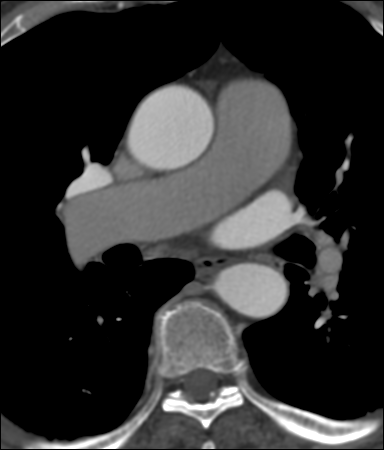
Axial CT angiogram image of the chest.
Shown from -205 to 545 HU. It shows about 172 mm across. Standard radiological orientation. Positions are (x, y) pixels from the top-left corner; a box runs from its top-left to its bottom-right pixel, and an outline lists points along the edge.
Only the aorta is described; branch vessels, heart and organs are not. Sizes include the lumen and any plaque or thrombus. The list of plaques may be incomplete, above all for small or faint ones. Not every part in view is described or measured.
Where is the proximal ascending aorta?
(131, 89)-(210, 167).
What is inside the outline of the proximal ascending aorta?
Contrast-filled lumen: near 310 HU.
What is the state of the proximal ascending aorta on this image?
Slightly wide (borderline), with no dissection or stenosis.
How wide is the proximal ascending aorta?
38 x 33 mm.
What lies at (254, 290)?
Contrast-filled lumen of the descending thoracic aorta.
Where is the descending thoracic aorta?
(216, 266)-(285, 315).
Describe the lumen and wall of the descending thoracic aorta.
Contrast-filled lumen: about 300 HU.
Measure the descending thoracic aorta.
Short axis about 22 mm (oblique cut).
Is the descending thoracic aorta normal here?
Single lumen, without aneurysm or stenosis.